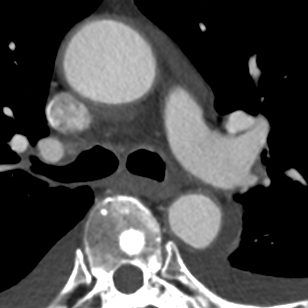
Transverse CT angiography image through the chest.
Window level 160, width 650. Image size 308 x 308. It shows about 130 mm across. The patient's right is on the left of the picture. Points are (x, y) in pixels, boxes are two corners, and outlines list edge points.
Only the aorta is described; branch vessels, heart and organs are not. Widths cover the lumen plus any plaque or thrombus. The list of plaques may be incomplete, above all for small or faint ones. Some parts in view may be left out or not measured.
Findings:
Ascending aorta (64, 21)-(153, 103): slightly wide (borderline), with no dissection or stenosis, measuring 39 by 34 mm. Patent lumen: about 310 HU.
Descending thoracic aorta (169, 186)-(236, 253): no aneurysm, dissection or stenosis, 30 x 29 mm. Patent lumen: outline (188, 195) (208, 198) (220, 213) (217, 232) (209, 243) (202, 246) (186, 242) (170, 224) (170, 208) (181, 197). Non-calcified wall material: (228, 218), on the left side.
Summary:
Borderline calibre of the ascending aorta. Atherosclerosis, with non-calcified plaque or thrombus.